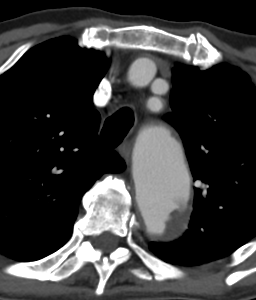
Axial CT angiogram image of the upper chest.
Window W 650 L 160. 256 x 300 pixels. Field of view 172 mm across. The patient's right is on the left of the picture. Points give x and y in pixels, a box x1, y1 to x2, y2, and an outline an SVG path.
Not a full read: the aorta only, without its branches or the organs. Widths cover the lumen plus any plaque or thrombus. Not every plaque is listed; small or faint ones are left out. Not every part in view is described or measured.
Findings:
Aortic arch x1=133 y1=127 x2=191 y2=237: mildly dilated, cut lengthwise, about 36 mm wide. Patent lumen: near 260 HU. Non-calcified plaque or thrombus: outline M189 194L191 195V206L184 226L175 235L170 237L156 235V233H161L163 231L165 226L164 221L168 218V214L174 208L179 207L177 204L178 202L185 203Z, about 30 HU.
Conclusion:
Mild dilatation of the aortic arch. Atherosclerosis, with non-calcified plaque or thrombus.